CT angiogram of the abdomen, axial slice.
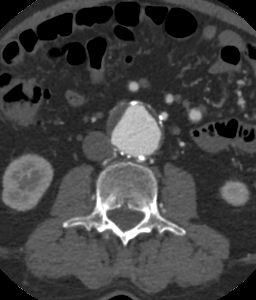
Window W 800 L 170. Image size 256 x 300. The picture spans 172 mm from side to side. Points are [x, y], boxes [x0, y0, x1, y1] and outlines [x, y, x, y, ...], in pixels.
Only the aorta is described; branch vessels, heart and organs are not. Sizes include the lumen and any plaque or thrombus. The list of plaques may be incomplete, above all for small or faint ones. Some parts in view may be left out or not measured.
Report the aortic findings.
[{"segment": "abdominal aorta", "location": "outline [131, 101, 141, 101, 151, 105, 158, 111, 163, 122, 164, 136, 161, 144, 155, 151, 141, 160, 128, 157, 122, 153, 111, 141, 108, 131, 108, 123, 112, 114, 112, 109, 120, 103, 128, 103]", "finding": "aneurysmal dilatation", "size": "diameter about 39 mm", "contrast-filled lumen": "outline [137, 103, 142, 105, 154, 119, 160, 131, 160, 136, 156, 144, 157, 147, 150, 154, 144, 156, 141, 154, 131, 155, 128, 157, 126, 153, 120, 151, 111, 141, 111, 137, 113, 130, 126, 109]", "non-calcified wall material": "[116, 116], on the right anterior side; [154, 112], on the left anterior side; [162, 129], on the left side", "wall calcification": "[133, 103], along the anterior wall; [141, 157], along the posterior wall"}]